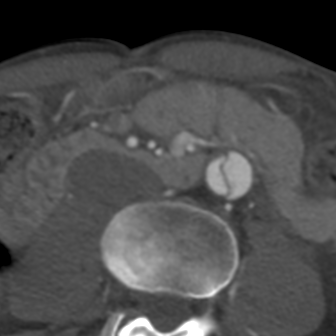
CT angiogram of the abdomen, axial slice.
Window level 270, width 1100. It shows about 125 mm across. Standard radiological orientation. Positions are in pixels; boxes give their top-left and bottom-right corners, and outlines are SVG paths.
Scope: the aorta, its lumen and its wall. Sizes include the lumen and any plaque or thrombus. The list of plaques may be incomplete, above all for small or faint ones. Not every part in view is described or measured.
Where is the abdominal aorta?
x1=205 y1=151 x2=253 y2=197.
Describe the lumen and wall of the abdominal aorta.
True lumen: outline M218 157L225 158L222 175L229 185V193L225 194L216 193L205 179V168Z, on the right side. False lumen: outline M229 151L240 153L251 166V184L238 197L229 196V181L223 175Z, on the left side, near 430 HU.
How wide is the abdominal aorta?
About 17 mm across.
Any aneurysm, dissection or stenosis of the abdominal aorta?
Dissection.